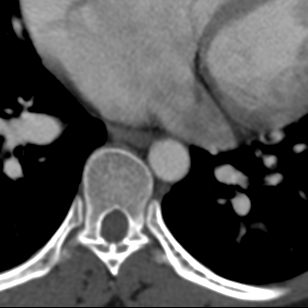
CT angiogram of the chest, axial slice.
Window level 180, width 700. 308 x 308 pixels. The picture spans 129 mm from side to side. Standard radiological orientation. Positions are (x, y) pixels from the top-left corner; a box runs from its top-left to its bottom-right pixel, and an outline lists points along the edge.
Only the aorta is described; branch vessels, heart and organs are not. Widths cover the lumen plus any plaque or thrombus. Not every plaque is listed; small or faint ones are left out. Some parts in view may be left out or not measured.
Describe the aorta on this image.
Descending aorta (150, 142)-(187, 181): normal, about 16 mm across. Lumen: about 260 HU.